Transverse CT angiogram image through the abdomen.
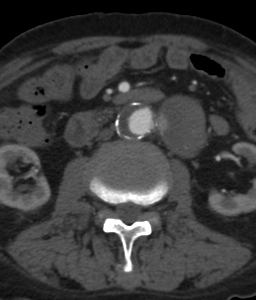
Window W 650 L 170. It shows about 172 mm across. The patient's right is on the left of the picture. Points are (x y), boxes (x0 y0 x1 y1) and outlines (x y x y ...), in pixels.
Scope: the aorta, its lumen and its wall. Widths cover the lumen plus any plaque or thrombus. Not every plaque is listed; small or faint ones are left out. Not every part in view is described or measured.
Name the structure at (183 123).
Non-calcified wall material in the abdominal aorta.
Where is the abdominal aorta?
(116 96 206 156).
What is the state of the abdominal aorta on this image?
Aneurysmal dilatation.
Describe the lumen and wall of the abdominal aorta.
Contrast-filled lumen: outline (145 107 149 109 151 120 154 125 152 128 146 129 141 135 133 133 129 128 129 118 135 111). Non-calcified wall material: outline (127 104 129 106 141 105 143 107 135 110 128 118 128 128 133 134 137 135 135 138 124 134 119 128 118 118 121 113 120 110); outline (177 96 185 96 193 99 200 105 204 114 204 128 206 133 205 143 198 152 189 156 181 155 176 152 158 129 161 124 156 120 152 120 154 116 158 115 159 109 164 102). Wall calcification: (117 122); (139 137).
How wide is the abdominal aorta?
Long axis about 63 mm.